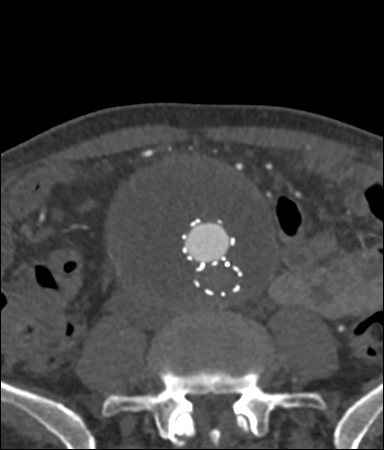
Axial CT angiography image of the abdomen.
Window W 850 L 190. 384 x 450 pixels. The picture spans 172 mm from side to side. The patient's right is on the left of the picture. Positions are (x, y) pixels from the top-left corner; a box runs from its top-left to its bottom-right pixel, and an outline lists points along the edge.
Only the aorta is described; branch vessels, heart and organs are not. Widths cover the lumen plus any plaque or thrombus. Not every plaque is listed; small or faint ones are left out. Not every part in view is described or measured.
FINDINGS
Abdominal aorta (105, 155)-(276, 308): aneurysmal dilatation, 78 x 69 mm. Patent lumen: outline (194, 222) (219, 224) (224, 230) (224, 239) (227, 243) (224, 254) (220, 252) (205, 262) (199, 258) (191, 258) (186, 252) (185, 241). Non-calcified wall material: (149, 217), around most of the circumference, about 30 HU. A stent is in place; its struts show as bright spots around the lumen.
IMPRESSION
Aneurysm of the abdominal aorta. Non-calcified plaque or thrombus.